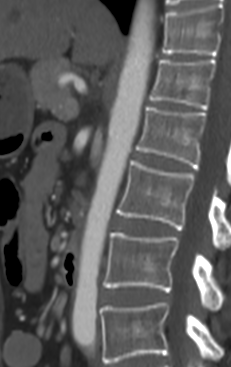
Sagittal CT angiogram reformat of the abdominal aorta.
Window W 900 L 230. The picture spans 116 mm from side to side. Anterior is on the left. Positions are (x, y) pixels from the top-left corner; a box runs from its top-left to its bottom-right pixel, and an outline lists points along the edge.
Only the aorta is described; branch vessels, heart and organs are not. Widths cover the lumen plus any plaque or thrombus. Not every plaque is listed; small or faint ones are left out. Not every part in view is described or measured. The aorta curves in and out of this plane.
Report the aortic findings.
Aorta from the descending thoracic part to the abdominal part outline (138, 0) (151, 0) (155, 13) (155, 21) (150, 25) (152, 47) (146, 86) (135, 134) (105, 227) (107, 246) (100, 253) (97, 266) (95, 333) (80, 334) (73, 327) (81, 257) (81, 245) (77, 241) (81, 233) (86, 232): no aneurysm, dissection or stenosis, only partly in this plane.